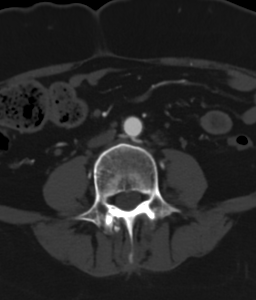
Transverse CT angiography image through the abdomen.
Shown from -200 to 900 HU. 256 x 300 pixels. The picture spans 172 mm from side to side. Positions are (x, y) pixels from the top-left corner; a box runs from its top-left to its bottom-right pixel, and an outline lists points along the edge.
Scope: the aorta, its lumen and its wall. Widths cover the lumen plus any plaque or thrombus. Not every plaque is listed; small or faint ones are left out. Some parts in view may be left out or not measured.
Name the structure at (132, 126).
Patent lumen of the abdominal aorta.
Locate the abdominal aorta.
Outline (130, 117) (137, 118) (141, 123) (141, 130) (135, 136) (130, 136) (124, 129) (124, 122).
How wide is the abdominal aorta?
Measuring 13 by 12 mm.
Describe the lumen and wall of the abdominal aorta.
Patent lumen: about 530 HU.
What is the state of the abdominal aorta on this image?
Not aneurysmal, dissected or narrowed.